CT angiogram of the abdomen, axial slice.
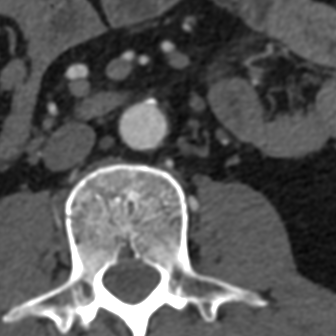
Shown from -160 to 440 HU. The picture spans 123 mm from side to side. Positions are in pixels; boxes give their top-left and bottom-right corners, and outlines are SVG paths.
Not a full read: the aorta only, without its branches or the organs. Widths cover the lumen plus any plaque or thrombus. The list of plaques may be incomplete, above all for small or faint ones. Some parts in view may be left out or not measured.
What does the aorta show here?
Abdominal aorta x1=120 y1=98 x2=165 y2=147: not aneurysmal, dissected or narrowed, 18 x 16 mm. Calcified plaque: (x=151, y=101), along the anterior wall.